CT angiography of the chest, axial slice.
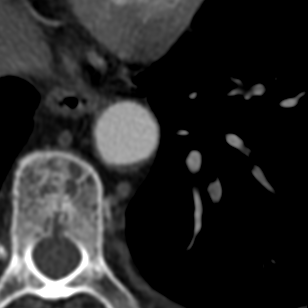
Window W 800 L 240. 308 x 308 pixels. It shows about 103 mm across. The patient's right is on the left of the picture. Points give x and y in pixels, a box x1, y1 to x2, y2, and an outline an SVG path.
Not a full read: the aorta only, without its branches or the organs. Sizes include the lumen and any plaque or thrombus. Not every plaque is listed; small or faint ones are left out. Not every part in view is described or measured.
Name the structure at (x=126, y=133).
Patent lumen of the descending thoracic aorta.
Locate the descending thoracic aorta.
Outline M115 105L140 107L154 123V144L136 160H107L99 148V121Z.
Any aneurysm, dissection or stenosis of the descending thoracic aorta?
No aneurysm, dissection or stenosis.
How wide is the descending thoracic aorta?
Diameter about 20 mm.
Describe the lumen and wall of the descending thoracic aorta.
Patent lumen: near 350 HU.